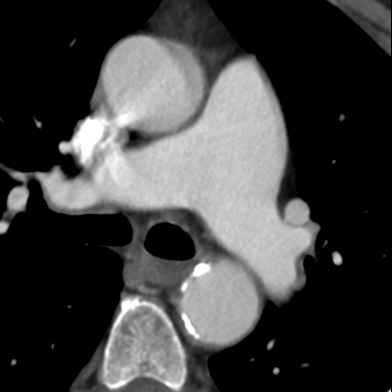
CT angiogram of the chest, axial slice.
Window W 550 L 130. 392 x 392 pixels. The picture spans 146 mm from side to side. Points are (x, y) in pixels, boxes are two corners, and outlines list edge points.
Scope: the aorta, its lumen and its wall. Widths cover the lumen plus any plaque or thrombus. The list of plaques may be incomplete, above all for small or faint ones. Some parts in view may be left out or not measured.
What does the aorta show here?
Ascending aorta outline (133, 37) (164, 40) (186, 55) (193, 64) (198, 85) (197, 103) (193, 111) (174, 128) (140, 131) (134, 126) (124, 126) (109, 111) (104, 69) (109, 55) (124, 40): borderline calibre; not dissected or narrowed, about 36 mm across. Patent lumen: about 260 HU.
Descending thoracic aorta outline (207, 260) (233, 264) (245, 273) (254, 287) (256, 314) (251, 325) (228, 342) (194, 340) (180, 318) (181, 286) (192, 271): single lumen, without aneurysm or stenosis, diameter about 30 mm. Patent lumen: near 230 HU. Wall calcification: (184, 287), along the right anterior wall; (188, 325), on the right posterior side; (201, 268), along the right anterior wall.